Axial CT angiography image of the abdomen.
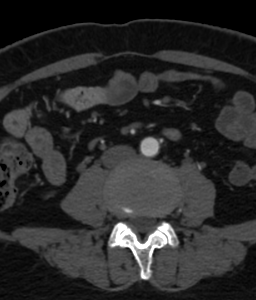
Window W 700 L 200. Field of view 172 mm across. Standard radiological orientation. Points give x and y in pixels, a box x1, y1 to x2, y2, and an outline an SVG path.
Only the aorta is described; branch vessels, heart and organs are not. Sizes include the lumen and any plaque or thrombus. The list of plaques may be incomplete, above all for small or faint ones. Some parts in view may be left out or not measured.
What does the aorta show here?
Abdominal aorta: x1=141 y1=138 x2=158 y2=155
- finding: unremarkable
- size: diameter about 12 mm
- contrast-filled lumen: about 290 HU